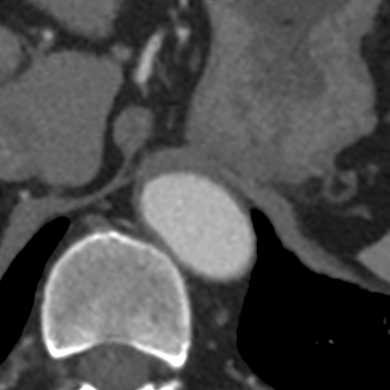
CT angiogram of the aorta, axial slice.
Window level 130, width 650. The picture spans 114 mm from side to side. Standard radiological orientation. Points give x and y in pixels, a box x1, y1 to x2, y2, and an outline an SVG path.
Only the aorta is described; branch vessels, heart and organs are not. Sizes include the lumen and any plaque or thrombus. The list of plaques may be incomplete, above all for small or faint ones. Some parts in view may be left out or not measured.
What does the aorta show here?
[{"segment": "aorta", "location": "outline M162 175L206 179L236 205L246 219L250 235V254L239 270L229 275H208L196 270L145 219L143 191Z", "finding": "no aneurysm, dissection or stenosis", "size": "short axis about 23 mm (oblique cut)"}]